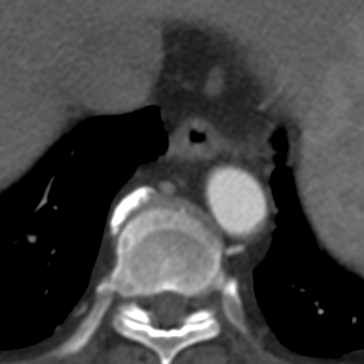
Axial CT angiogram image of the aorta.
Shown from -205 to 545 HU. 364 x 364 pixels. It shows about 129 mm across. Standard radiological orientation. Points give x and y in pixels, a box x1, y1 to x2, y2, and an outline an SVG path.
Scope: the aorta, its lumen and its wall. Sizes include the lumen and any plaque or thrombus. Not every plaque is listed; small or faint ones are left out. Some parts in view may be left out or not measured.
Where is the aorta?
Outline M218 169H239L262 190L264 215L246 233L226 231L218 223L208 202V183Z.
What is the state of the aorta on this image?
Not aneurysmal, dissected or narrowed.
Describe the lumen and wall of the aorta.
Lumen: near 350 HU.
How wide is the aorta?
Short axis about 19 mm (oblique cut).